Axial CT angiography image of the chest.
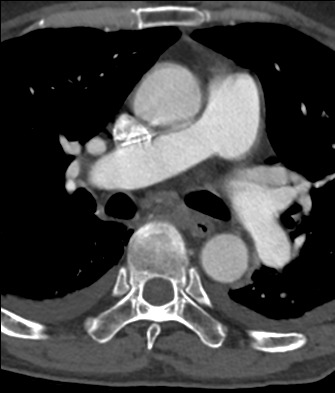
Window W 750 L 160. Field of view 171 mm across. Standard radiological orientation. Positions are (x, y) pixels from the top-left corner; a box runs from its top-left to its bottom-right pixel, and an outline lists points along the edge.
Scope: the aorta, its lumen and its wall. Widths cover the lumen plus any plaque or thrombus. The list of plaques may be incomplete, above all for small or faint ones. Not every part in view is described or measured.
FINDINGS
Ascending aorta (134, 66)-(199, 125): single lumen, without aneurysm or stenosis, diameter about 32 mm.
Descending aorta (202, 234)-(247, 281): no aneurysm, dissection or stenosis, about 24 mm across.
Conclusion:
No aneurysm, dissection or stenosis here.